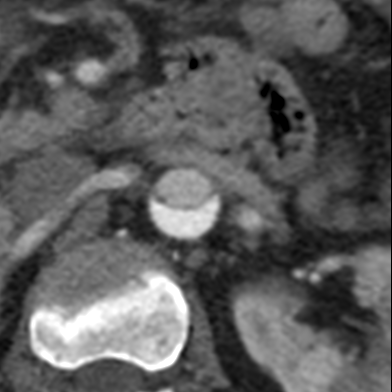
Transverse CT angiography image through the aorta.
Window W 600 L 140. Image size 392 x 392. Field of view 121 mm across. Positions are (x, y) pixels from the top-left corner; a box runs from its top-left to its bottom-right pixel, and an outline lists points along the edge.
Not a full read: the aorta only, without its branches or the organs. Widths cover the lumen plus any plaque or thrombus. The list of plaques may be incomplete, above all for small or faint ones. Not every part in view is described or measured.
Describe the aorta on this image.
Aorta (150, 169)-(219, 238): dissection, with two lumens, 22 x 21 mm. True lumen: (186, 189), along the anterior wall, about 210 HU. False lumen: outline (151, 199) (177, 210) (195, 210) (210, 199) (219, 204) (219, 209) (204, 233) (196, 238) (178, 238) (164, 233) (150, 217), on the posterior side, near 350 HU.